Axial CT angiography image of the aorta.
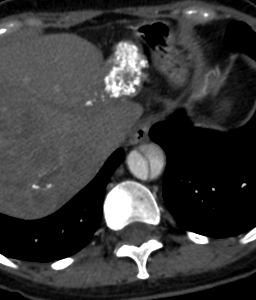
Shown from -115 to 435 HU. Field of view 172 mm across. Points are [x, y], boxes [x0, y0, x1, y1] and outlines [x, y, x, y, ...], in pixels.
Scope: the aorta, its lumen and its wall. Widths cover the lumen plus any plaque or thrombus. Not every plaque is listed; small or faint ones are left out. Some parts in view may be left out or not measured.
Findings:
Aorta [128, 145, 162, 178]: dissected, with a true and a false lumen, diameter about 23 mm. True lumen: outline [132, 151, 136, 151, 147, 161, 148, 172, 146, 178, 140, 178, 131, 171, 128, 164, 128, 156], along the right wall. False lumen: outline [146, 145, 155, 146, 162, 153, 162, 166, 159, 172, 153, 177, 150, 176, 151, 169, 149, 159, 146, 153, 141, 149], along the left wall, about 220 HU.
IMPRESSION
Dissection of the aorta.